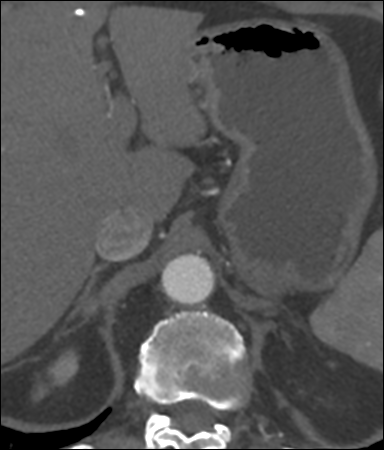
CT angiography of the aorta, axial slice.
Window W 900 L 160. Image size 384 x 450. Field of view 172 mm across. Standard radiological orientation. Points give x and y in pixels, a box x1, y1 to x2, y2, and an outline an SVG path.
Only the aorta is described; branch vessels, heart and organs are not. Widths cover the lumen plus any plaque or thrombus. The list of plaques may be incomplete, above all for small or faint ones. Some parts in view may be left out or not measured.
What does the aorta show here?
Aorta x1=164 y1=257 x2=210 y2=302: single lumen, without aneurysm or stenosis, measuring 22 by 20 mm. Lumen: near 310 HU.